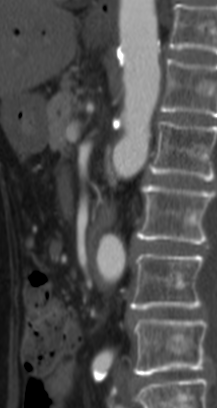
CT angiogram of the abdomen, sagittal view.
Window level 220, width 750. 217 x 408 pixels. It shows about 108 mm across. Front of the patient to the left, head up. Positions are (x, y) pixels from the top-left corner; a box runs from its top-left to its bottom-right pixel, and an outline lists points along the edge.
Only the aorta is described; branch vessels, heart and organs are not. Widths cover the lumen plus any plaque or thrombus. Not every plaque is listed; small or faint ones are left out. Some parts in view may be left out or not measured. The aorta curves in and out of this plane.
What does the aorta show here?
Aorta from the descending thoracic part to the abdominal part outline (120, 0) (159, 0) (156, 35) (162, 50) (162, 90) (148, 132) (152, 141) (147, 144) (143, 165) (130, 176) (119, 176) (113, 165) (114, 145) (121, 138) (114, 118) (125, 108) (114, 55): no aneurysm, dissection or stenosis, greatest width here about 22 mm. Non-calcified plaque or thrombus: (117, 39); (122, 131). Wall calcification: (116, 124); (120, 55).
Abdominal aorta outline (106, 234) (113, 234) (123, 240) (124, 266) (113, 281) (107, 281) (97, 266) (96, 239): single lumen, without aneurysm or stenosis, up to about 14 mm wide on this picture.